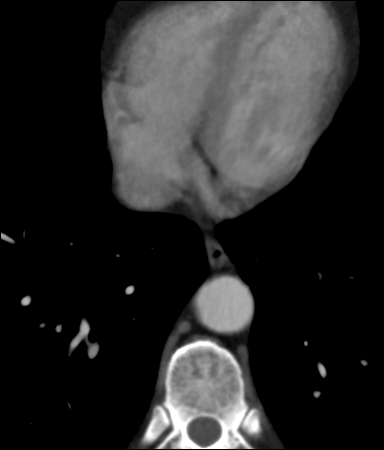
Axial CT angiography image of the chest.
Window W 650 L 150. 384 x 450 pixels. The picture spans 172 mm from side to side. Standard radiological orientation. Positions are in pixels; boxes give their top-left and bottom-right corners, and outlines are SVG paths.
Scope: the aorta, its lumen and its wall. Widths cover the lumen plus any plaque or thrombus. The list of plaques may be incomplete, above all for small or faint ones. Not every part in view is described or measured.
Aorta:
Descending thoracic aorta x1=197 y1=276 x2=251 y2=330: single lumen, without aneurysm or stenosis, 25 x 24 mm. Patent lumen: about 250 HU.
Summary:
No aneurysm, dissection or stenosis here.